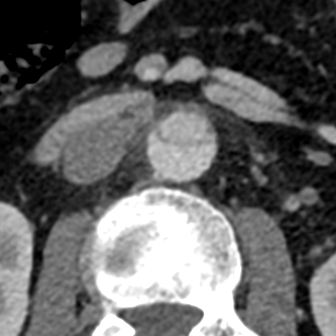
Axial CT angiography image of the abdomen.
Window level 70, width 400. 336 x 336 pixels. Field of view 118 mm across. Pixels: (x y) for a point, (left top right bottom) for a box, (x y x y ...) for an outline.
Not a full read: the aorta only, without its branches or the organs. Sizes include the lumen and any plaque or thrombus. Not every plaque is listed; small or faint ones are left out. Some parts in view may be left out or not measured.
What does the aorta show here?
Abdominal aorta (148 112 214 179): dissected, with a true and a false lumen, 25 x 23 mm. True lumen: outline (175 112 195 114 202 119 208 139 171 141 166 138 159 127), along the anterior wall, about 140 HU. False lumen: outline (152 132 162 142 201 144 213 141 214 154 208 166 194 178 163 178 161 174 155 174 156 169 148 156 148 135), on the posterior side, about 160 HU.